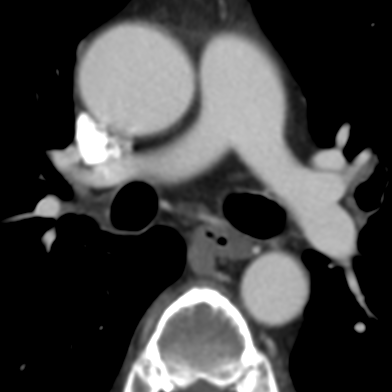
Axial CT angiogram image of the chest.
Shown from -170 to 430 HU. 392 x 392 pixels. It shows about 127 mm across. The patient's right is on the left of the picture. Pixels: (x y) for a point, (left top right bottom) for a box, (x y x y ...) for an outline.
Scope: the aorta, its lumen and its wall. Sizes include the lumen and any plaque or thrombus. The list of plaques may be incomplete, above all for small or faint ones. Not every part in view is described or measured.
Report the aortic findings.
Ascending aorta outline (118 28 143 28 160 34 185 59 191 76 189 99 185 107 162 126 126 132 116 124 97 126 93 122 93 111 83 95 81 72 89 51): borderline calibre; not dissected or narrowed, 36 x 34 mm. Lumen: near 260 HU.
Descending aorta outline (267 255 285 257 303 281 301 301 280 320 260 318 246 304 244 280 252 266): unremarkable, measuring 21 by 19 mm.